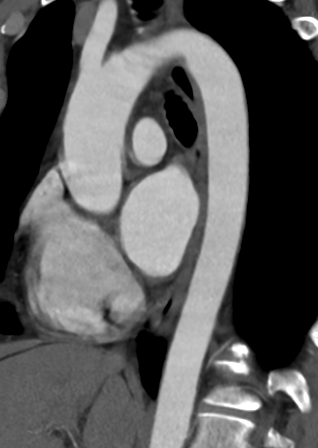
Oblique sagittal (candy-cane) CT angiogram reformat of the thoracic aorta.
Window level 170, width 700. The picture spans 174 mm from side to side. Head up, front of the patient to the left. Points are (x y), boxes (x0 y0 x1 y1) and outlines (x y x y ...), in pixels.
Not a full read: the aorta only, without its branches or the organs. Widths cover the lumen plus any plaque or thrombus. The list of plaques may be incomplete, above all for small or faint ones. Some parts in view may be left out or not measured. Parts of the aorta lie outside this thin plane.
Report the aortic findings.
Aorta from the ascending part to the diaphragm outline (177 30 205 36 236 69 245 110 247 175 236 249 200 363 187 433 180 447 150 447 168 356 208 218 207 120 186 58 166 57 135 97 123 129 120 187 69 187 59 164 65 158 64 121 82 51 102 54 106 62): single lumen, without aneurysm or stenosis, up to about 33 mm wide on this picture.